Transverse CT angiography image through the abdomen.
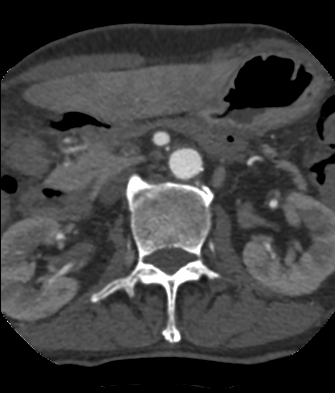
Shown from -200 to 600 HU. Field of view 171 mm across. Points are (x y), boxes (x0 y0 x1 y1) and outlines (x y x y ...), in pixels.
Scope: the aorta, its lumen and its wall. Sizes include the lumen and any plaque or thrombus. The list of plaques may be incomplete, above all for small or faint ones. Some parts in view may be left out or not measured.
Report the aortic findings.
Abdominal aorta (169 149 202 178): single lumen, without aneurysm or stenosis, diameter about 16 mm. Contrast-filled lumen: near 420 HU.